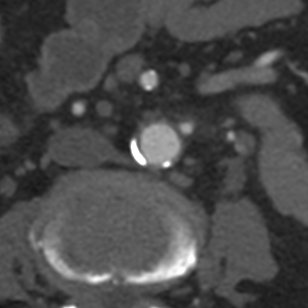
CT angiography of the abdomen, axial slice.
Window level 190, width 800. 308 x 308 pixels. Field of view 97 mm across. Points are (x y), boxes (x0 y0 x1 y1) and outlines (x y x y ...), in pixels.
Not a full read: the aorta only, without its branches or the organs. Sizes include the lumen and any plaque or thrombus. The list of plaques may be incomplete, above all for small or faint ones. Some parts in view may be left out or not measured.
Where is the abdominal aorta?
(130 126 178 164).
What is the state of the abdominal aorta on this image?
Not aneurysmal, dissected or narrowed.
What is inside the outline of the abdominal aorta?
Contrast-filled lumen: outline (149 126 166 126 176 136 178 150 170 160 154 164 142 154 142 133). Calcified plaque: (138 157), on the right side.
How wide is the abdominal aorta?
Short axis about 12 mm (oblique cut).